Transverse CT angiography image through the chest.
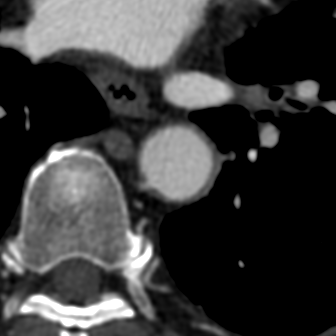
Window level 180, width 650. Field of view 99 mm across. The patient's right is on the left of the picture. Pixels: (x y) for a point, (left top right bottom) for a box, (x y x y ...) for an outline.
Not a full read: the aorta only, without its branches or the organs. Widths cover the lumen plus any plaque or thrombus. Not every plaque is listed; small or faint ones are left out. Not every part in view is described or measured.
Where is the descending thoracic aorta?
Outline (167 129 189 131 203 143 210 157 203 184 182 198 172 198 154 187 142 168 147 145).
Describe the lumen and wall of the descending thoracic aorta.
Patent lumen: near 290 HU.
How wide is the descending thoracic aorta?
20 x 20 mm.
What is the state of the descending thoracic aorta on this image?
Not aneurysmal, dissected or narrowed.